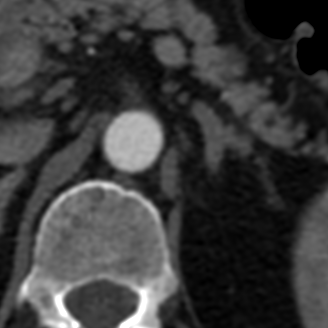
Transverse CT angiography image through the aorta.
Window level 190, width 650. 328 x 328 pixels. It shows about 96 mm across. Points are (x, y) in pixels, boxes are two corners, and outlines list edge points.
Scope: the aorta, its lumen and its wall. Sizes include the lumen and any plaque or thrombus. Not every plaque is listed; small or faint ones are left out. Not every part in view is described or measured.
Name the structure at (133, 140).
Contrast-filled lumen of the aorta.
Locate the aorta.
(107, 114)-(159, 168).
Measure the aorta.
Diameter about 16 mm.
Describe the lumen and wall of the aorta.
Contrast-filled lumen: near 320 HU.
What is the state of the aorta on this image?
No aneurysm, dissection or stenosis.